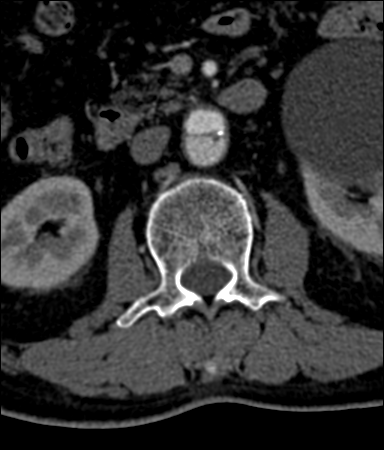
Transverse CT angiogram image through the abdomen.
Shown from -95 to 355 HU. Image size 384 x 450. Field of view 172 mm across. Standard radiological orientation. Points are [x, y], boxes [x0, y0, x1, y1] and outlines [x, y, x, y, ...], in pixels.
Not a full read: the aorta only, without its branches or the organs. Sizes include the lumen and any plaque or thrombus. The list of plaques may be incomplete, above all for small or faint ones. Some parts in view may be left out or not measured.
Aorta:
Abdominal aorta [186, 111, 224, 162]: dissection, with two lumens, 25 x 17 mm. True lumen: outline [194, 111, 218, 113, 221, 119, 218, 120, 218, 125, 213, 125, 208, 132, 189, 134, 186, 122], on the anterior side, about 210 HU. False lumen: outline [189, 137, 210, 138, 214, 145, 223, 139, 224, 147, 216, 158, 210, 158, 210, 162, 195, 162, 188, 152], along the posterior wall, about 170 HU.
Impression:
Dissection of the abdominal aorta.